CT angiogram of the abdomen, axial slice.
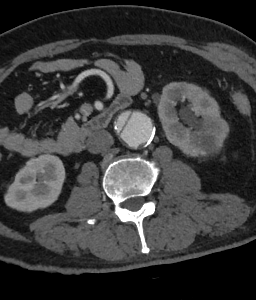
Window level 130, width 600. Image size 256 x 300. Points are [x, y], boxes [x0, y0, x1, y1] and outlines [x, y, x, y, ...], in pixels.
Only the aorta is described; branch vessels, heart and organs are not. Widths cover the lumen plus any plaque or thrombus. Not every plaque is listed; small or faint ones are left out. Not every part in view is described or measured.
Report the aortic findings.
Abdominal aorta: [114, 111, 155, 148]
- finding: dissection, with two lumens
- true lumen: outline [125, 111, 130, 111, 131, 113, 121, 123, 118, 134, 118, 126, 116, 121, 118, 116], on the right anterior side
- false lumen: outline [135, 111, 147, 116, 153, 126, 149, 139, 144, 143, 140, 143, 136, 148, 129, 146, 120, 136, 124, 127, 122, 123, 126, 119, 128, 120], near 230 HU
- wall calcification: [116, 127], on the right side; [149, 141], on the left posterior side